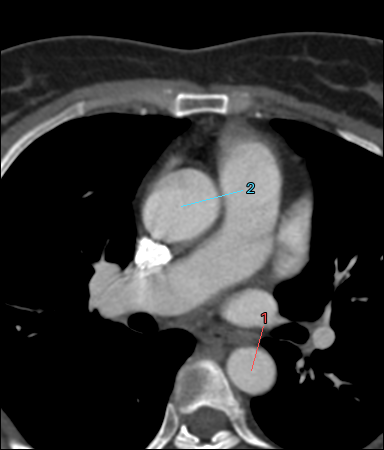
Axial CT angiogram image of the chest.
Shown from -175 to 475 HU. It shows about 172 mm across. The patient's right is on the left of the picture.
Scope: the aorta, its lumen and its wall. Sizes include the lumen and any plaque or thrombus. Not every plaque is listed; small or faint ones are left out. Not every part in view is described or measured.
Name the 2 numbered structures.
1. Contrast-filled lumen of the descending aorta.
2. Contrast-filled lumen of the proximal ascending aorta.
Normal aorta here.